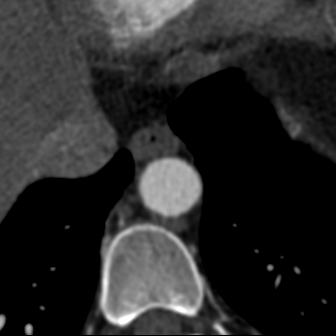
CT angiography of the chest, axial slice.
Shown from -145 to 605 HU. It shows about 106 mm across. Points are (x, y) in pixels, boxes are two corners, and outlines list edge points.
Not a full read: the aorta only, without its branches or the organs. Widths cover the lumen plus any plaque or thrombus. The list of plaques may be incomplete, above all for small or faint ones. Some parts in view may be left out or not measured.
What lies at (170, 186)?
Lumen of the descending thoracic aorta.
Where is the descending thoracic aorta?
(141, 158)-(200, 216).
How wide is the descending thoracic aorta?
19 x 18 mm.
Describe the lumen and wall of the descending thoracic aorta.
Lumen: near 350 HU.
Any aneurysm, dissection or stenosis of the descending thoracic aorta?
Unremarkable.